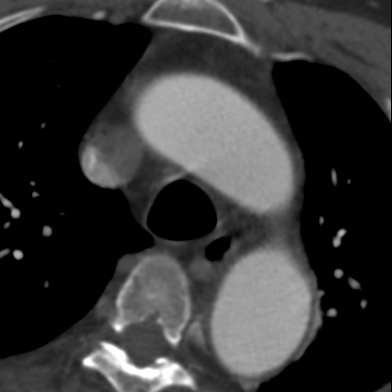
CT angiogram of the chest, axial slice.
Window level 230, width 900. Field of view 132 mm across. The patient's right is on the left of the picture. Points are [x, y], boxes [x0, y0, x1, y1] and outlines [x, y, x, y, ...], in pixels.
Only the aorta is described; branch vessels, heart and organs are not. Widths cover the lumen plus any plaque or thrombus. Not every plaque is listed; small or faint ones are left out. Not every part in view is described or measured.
Aorta:
Ascending aorta outline [171, 77, 212, 79, 244, 99, 267, 122, 289, 160, 289, 191, 281, 203, 267, 209, 251, 207, 161, 153, 143, 137, 137, 125, 141, 99, 153, 85]: no aneurysm, dissection or stenosis, cut lengthwise, about 30 mm wide.
Descending aorta outline [257, 252, 281, 252, 287, 258, 307, 286, 309, 309, 299, 341, 281, 362, 261, 372, 239, 372, 233, 370, 217, 350, 213, 338, 213, 312, 233, 268, 243, 258]: mild dilatation, about 31 mm wide, cut at a slant. Lumen: near 340 HU.
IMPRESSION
Mild dilatation of the descending aorta.